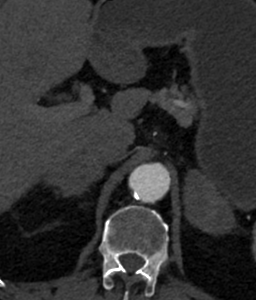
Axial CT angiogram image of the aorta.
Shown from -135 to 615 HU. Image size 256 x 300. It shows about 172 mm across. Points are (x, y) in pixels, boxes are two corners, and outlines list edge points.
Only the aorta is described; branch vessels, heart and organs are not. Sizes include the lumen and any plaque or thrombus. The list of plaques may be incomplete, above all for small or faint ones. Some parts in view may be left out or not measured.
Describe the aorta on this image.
Aorta: (130, 164)-(169, 201)
- finding: no aneurysm, dissection or stenosis
- size: 28 x 25 mm
- wall calcification: (136, 196), on the right posterior side